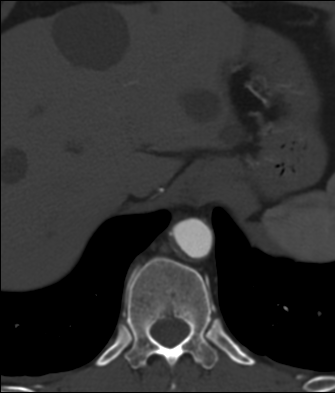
Axial CT angiography image of the aorta.
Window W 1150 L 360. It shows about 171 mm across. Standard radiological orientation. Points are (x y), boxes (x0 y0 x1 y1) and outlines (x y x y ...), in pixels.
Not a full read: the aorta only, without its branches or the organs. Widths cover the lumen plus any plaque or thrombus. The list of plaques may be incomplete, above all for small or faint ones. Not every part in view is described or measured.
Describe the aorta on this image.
Aorta: (169 219 211 261)
- finding: no aneurysm, dissection or stenosis
- size: diameter about 22 mm
- patent lumen: about 530 HU
- non-calcified plaque or thrombus: (181 254), along the right posterior wall